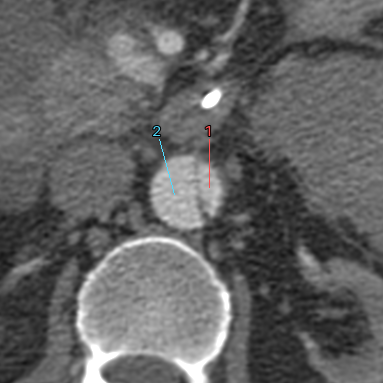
CT angiography of the abdomen, axial slice.
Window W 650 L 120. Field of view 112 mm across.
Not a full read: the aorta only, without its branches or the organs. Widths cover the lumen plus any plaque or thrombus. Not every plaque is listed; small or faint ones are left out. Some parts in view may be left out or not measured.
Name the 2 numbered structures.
1. True lumen of the abdominal aorta.
2. False lumen of the abdominal aorta.
Dissection of the abdominal aorta.